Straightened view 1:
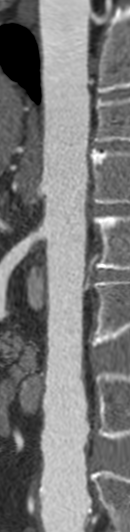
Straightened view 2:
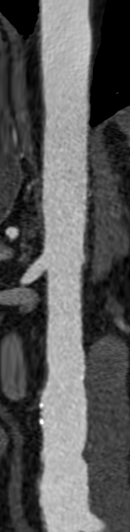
CT angiogram: the aorta straightened along its center line, two perpendicular views.
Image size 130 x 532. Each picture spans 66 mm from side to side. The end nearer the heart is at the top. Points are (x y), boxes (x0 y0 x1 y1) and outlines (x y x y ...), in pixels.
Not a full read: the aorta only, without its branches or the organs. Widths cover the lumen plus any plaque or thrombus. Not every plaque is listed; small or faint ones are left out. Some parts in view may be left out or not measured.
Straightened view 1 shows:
[{"segment": "aorta from the descending thoracic part to the abdominal part", "location": "outline (40 0 88 0 90 10 85 50 88 131 80 292 80 372 90 437 82 449 86 493 92 507 86 531 46 531 37 500 45 466 41 442 50 338 48 242 39 233 47 209 47 195 39 192 46 137)", "finding": "no aneurysm, dissection or stenosis", "size": "up to about 25 mm wide on this picture", "wall calcification": "(42 489)"}]
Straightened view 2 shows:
[{"segment": "aorta from the descending thoracic part to the abdominal part", "location": "outline (41 0 88 0 91 36 78 311 85 364 84 442 91 446 85 471 86 503 99 520 82 531 48 531 38 502 45 467 40 459 44 430 38 417 49 376 50 313 49 274 41 264 47 231)", "finding": "not aneurysmal, dissected or narrowed", "size": "greatest width here about 24 mm", "non-calcified wall material": "(84 454)", "wall calcification": "(41 405); (41 421); (82 377)"}]
IMPRESSION
No aneurysm, dissection or stenosis here. Atherosclerosis, with calcified plaque and non-calcified plaque or thrombus.